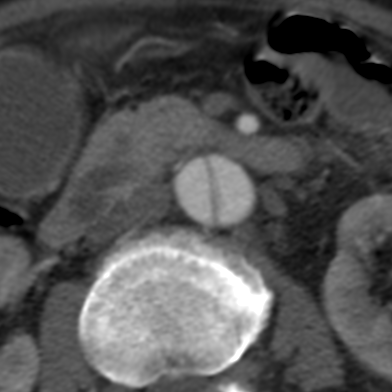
Transverse CT angiogram image through the abdomen.
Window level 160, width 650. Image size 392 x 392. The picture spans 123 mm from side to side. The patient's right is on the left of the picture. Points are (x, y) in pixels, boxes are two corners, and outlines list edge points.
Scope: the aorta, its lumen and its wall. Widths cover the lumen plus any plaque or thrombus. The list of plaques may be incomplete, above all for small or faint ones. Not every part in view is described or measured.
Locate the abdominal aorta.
Outline (210, 158) (222, 158) (232, 164) (246, 178) (252, 192) (252, 204) (235, 221) (200, 219) (182, 203) (178, 175) (193, 160).
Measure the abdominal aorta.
24 x 19 mm.
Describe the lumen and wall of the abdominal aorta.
True lumen: (193, 187), along the right wall, about 250 HU. False lumen: (234, 191), on the left side, near 250 HU.
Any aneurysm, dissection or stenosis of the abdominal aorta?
Dissection, with two lumens.